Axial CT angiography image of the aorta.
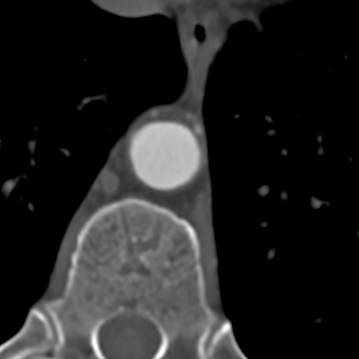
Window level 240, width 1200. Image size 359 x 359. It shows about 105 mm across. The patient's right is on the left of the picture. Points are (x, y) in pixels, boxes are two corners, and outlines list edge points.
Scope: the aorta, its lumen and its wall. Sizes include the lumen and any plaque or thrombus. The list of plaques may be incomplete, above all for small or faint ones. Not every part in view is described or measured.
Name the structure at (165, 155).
Contrast-filled lumen of the aorta.
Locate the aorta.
Outline (147, 112) (182, 112) (203, 133) (201, 165) (189, 182) (175, 189) (154, 189) (144, 184) (130, 163) (130, 135).
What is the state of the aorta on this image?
Not aneurysmal, dissected or narrowed.
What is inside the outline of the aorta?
Contrast-filled lumen: about 510 HU. Non-calcified wall material: (168, 116), on the anterior side.
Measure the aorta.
About 23 mm across.